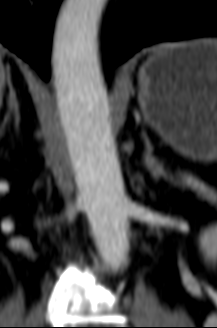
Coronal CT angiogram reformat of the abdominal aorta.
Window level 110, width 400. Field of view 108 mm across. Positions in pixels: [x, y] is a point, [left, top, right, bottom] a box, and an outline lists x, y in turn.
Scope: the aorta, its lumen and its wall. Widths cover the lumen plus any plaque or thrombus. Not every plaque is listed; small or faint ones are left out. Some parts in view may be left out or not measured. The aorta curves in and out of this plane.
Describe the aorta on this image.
Aorta from the descending thoracic part to the abdominal part: outline [68, 0, 104, 0, 96, 21, 96, 59, 107, 96, 121, 186, 131, 204, 131, 214, 127, 216, 127, 249, 118, 267, 104, 262, 88, 214, 77, 204, 77, 178, 59, 116, 54, 46, 59, 19]
- finding: not aneurysmal, dissected or narrowed
- size: up to about 25 mm wide on this picture